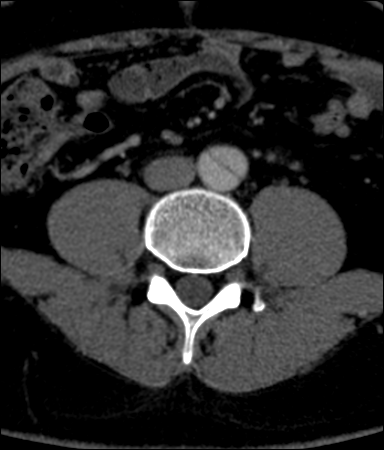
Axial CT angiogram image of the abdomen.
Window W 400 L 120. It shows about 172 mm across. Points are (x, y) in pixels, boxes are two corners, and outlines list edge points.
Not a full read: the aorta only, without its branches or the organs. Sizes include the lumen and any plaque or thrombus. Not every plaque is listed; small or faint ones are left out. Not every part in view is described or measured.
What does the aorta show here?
Abdominal aorta (200, 149)-(245, 189): dissection, 21 x 18 mm. True lumen: outline (216, 149) (236, 150) (245, 162) (243, 173) (236, 173) (234, 168) (213, 155) (212, 150), on the left anterior side. False lumen: outline (205, 154) (235, 176) (237, 182) (229, 189) (212, 188) (200, 172) (200, 160), along the right posterior wall, near 140 HU.